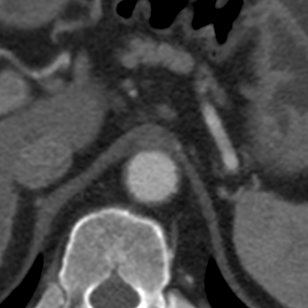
Transverse CT angiogram image through the aorta.
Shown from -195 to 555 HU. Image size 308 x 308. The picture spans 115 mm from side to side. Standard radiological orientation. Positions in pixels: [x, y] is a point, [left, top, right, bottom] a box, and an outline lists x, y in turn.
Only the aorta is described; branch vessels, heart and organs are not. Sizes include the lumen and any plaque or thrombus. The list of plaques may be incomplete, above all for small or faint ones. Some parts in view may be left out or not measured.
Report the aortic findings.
Aorta outline [146, 143, 160, 143, 171, 148, 184, 167, 182, 187, 160, 205, 140, 203, 127, 192, 122, 181, 122, 167, 127, 156]: no aneurysm, dissection or stenosis, about 23 mm across. Contrast-filled lumen: [151, 176]. Non-calcified plaque or thrombus: outline [146, 143, 166, 145, 177, 154, 184, 167, 184, 181, 180, 189, 175, 187, 178, 178, 174, 163, 160, 151, 140, 151, 126, 167, 128, 174, 126, 181, 122, 181, 122, 167, 127, 156], along the anterior wall, near 40 HU.